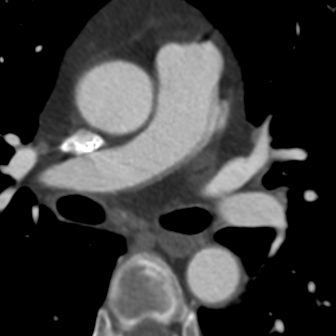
Axial CT angiogram image of the chest.
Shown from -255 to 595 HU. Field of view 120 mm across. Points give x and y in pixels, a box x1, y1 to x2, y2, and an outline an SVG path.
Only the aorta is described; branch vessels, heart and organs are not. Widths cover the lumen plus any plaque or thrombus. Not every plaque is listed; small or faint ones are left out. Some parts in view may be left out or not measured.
FINDINGS
Ascending aorta x1=75 y1=61 x2=155 y2=134: single lumen, without aneurysm or stenosis, diameter about 27 mm.
Descending aorta x1=187 y1=246 x2=245 y2=307: not aneurysmal, dissected or narrowed, diameter about 21 mm. Contrast-filled lumen: near 340 HU.
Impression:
No aneurysm, dissection or stenosis here.